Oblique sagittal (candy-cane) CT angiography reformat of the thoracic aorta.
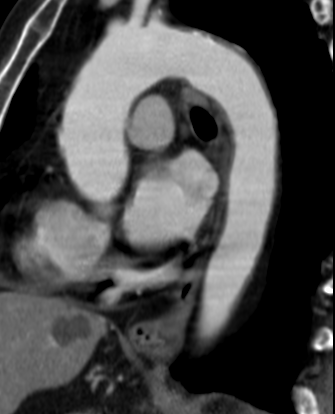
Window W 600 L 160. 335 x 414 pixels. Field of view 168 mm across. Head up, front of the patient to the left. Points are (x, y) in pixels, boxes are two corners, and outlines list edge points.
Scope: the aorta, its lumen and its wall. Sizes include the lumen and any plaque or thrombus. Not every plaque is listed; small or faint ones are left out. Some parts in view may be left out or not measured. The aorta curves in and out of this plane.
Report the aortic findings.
Aorta from the ascending part to the descending thoracic part (60, 17)-(274, 331): no aneurysm, dissection or stenosis, up to about 32 mm wide on this picture.